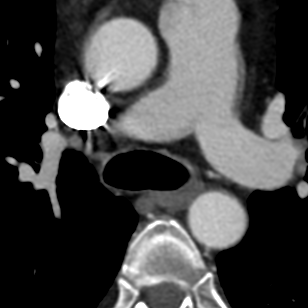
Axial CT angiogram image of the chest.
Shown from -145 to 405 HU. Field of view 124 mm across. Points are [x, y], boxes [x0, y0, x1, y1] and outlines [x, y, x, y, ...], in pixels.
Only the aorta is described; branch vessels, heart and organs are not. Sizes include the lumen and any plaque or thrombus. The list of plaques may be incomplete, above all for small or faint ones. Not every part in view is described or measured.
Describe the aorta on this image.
Ascending aorta outline [120, 19, 139, 24, 150, 35, 155, 58, 143, 77, 130, 85, 112, 88, 104, 85, 92, 73, 89, 51, 99, 31, 106, 24]: unremarkable, about 27 mm across. Contrast-filled lumen: near 260 HU.
Descending aorta outline [209, 193, 225, 193, 235, 198, 245, 213, 245, 226, 240, 236, 224, 247, 211, 247, 201, 242, 191, 227, 192, 205]: normal, measuring 23 by 22 mm. Contrast-filled lumen: about 260 HU.